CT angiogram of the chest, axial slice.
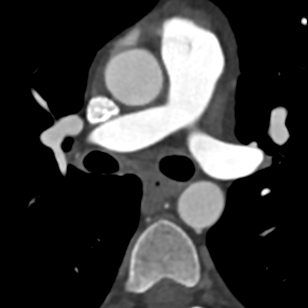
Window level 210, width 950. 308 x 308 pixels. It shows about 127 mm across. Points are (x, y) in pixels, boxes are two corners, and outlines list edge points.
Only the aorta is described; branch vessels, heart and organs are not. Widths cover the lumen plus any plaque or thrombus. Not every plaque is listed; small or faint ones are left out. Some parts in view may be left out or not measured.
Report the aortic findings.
Ascending aorta: outline (131, 49) (146, 50) (161, 70) (160, 91) (148, 103) (126, 104) (105, 83) (107, 64) (120, 52)
- finding: normal
- size: about 24 mm across
Descending aorta: outline (198, 182) (213, 183) (223, 198) (223, 206) (216, 220) (201, 228) (188, 224) (178, 211) (180, 196) (190, 185)
- finding: normal
- size: about 19 mm across